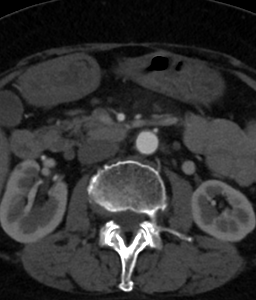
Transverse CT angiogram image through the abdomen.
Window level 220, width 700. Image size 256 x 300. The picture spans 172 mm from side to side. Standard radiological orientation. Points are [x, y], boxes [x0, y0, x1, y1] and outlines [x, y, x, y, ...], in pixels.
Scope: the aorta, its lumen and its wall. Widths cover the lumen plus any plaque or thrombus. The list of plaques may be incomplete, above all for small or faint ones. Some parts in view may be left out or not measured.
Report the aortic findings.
Abdominal aorta outline [141, 132, 151, 132, 156, 137, 157, 146, 152, 152, 144, 153, 138, 149, 136, 140]: no aneurysm, dissection or stenosis, 15 x 15 mm.